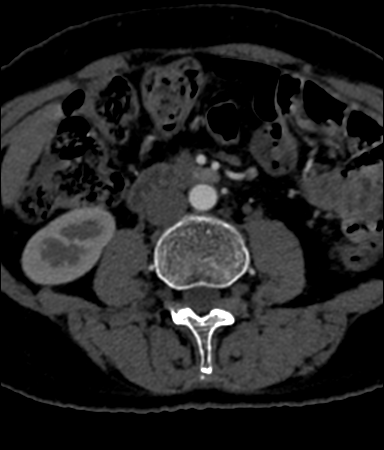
CT angiogram of the abdomen, axial slice.
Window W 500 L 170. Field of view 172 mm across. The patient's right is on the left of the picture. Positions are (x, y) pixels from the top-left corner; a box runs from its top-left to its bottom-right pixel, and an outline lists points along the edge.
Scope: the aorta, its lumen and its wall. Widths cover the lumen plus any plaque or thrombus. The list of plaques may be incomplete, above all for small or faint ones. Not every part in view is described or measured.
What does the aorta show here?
Abdominal aorta: outline (197, 186) (209, 186) (215, 192) (215, 201) (206, 209) (198, 209) (191, 202) (191, 192)
- finding: no aneurysm, dissection or stenosis
- size: 12 x 11 mm